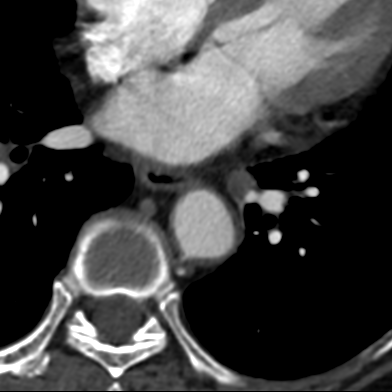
Transverse CT angiogram image through the chest.
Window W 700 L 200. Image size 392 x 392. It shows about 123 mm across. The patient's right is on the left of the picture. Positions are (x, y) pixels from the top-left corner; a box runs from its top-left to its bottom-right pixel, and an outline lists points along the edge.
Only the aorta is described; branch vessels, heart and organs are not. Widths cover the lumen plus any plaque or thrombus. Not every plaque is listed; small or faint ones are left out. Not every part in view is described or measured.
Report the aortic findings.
Descending thoracic aorta: outline (193, 189) (207, 189) (225, 199) (241, 223) (237, 247) (214, 265) (191, 265) (182, 260) (167, 236) (173, 209)
- finding: no aneurysm, dissection or stenosis
- size: measuring 24 by 23 mm
- lumen: outline (193, 189) (214, 193) (230, 214) (235, 240) (228, 252) (217, 258) (187, 258) (173, 231) (173, 209), about 320 HU